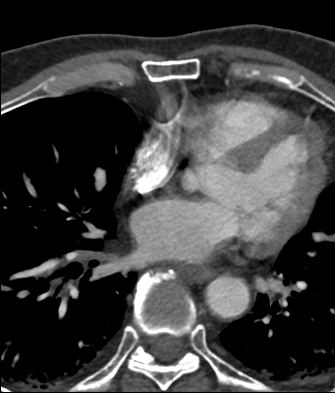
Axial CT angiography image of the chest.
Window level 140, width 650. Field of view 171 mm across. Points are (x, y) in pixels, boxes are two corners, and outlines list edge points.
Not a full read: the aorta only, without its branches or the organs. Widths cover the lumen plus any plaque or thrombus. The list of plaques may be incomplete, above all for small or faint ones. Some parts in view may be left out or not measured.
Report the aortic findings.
[{"segment": "descending aorta", "location": "outline (216, 279) (238, 280) (247, 289) (248, 300) (245, 307) (236, 315) (223, 316) (211, 307) (208, 287)", "finding": "not aneurysmal, dissected or narrowed", "size": "21 x 19 mm"}]